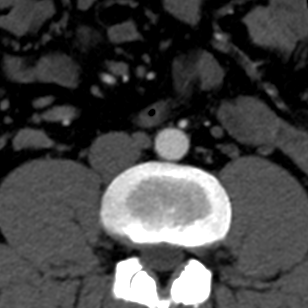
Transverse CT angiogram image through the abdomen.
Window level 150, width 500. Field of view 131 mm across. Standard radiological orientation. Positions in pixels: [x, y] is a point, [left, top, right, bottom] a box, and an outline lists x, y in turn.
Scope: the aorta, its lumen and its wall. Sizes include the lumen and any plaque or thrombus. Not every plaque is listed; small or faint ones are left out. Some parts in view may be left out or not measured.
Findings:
Abdominal aorta outline [165, 130, 177, 130, 187, 140, 187, 148, 179, 157, 163, 156, 156, 148, 156, 139]: normal, 14 x 12 mm. Patent lumen: about 240 HU.
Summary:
Normal aorta here.